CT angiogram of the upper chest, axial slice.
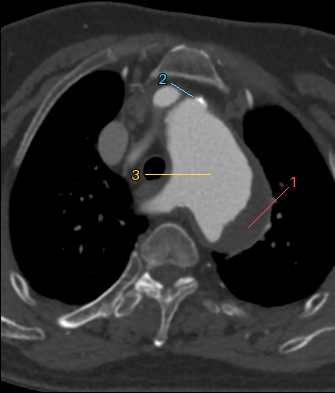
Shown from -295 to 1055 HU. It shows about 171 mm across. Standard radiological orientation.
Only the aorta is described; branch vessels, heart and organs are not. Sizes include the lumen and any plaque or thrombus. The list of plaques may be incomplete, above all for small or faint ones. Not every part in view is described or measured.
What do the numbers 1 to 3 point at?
1. Non-calcified plaque or thrombus in the aortic arch.
2. Wall calcification in the aortic arch.
3. Lumen of the aortic arch.
Aneurysm of the aortic arch. Calcified and non-calcified wall material.